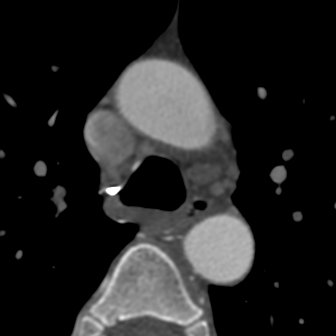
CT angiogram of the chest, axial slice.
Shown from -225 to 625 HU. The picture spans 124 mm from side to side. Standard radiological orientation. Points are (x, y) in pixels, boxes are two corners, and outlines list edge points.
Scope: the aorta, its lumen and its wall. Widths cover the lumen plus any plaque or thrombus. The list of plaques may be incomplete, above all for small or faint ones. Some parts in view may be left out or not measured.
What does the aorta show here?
Ascending aorta (118, 61)-(210, 147): no aneurysm, dissection or stenosis, short axis about 27 mm (oblique cut).
Descending aorta (185, 215)-(252, 281): single lumen, without aneurysm or stenosis, 25 x 24 mm. Lumen: about 350 HU.